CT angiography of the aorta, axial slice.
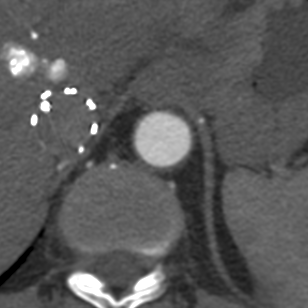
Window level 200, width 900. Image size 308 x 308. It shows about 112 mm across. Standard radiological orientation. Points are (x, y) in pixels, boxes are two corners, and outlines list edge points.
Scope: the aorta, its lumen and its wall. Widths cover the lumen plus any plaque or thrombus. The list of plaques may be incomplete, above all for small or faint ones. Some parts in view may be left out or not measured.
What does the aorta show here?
Aorta: (134, 110)-(191, 166)
- finding: not aneurysmal, dissected or narrowed
- size: diameter about 21 mm